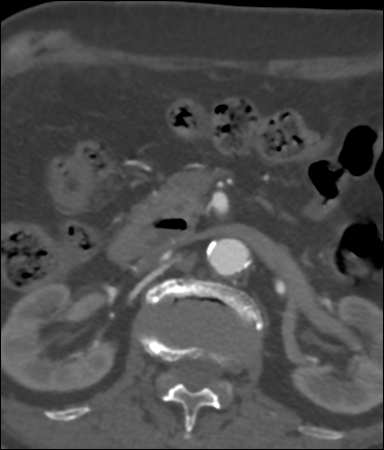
CT angiogram of the abdomen, axial slice.
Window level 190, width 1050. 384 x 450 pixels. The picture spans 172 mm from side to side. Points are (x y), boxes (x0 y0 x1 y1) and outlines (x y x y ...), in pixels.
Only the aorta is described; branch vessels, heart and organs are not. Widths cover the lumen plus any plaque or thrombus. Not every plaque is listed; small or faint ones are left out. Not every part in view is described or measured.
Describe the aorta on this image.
Abdominal aorta: outline (222 236 239 239 251 257 251 263 246 271 231 281 215 278 204 263 207 246)
- finding: single lumen, without aneurysm or stenosis
- size: about 21 mm across
- lumen: (227 255), near 410 HU
- non-calcified plaque or thrombus: outline (206 264 209 264 218 275 226 278 237 275 237 278 231 281 217 279 207 270), on the right posterior side
- wall calcification: (212 245), on the right anterior side; (246 264), along the left wall